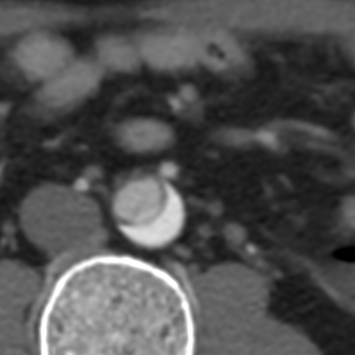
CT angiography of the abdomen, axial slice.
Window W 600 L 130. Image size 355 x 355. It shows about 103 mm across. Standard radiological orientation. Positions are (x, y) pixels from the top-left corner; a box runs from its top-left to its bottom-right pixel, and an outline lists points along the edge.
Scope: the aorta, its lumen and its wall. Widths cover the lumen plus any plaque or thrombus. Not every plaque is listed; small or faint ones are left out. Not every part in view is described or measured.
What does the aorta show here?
Abdominal aorta: outline (134, 174) (147, 174) (169, 184) (183, 203) (181, 228) (161, 245) (143, 245) (119, 228) (115, 193)
- finding: dissection
- size: 22 x 19 mm
- true lumen: outline (145, 179) (158, 185) (164, 208) (148, 222) (134, 224) (117, 214) (115, 200) (127, 184), on the right anterior side
- false lumen: outline (170, 187) (183, 203) (183, 223) (178, 233) (161, 245) (143, 245) (129, 238) (122, 225) (148, 223) (159, 216) (168, 207), along the left posterior wall, about 330 HU